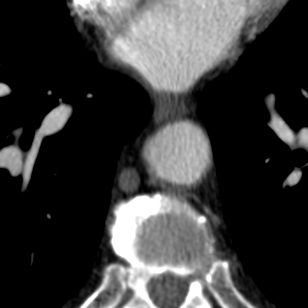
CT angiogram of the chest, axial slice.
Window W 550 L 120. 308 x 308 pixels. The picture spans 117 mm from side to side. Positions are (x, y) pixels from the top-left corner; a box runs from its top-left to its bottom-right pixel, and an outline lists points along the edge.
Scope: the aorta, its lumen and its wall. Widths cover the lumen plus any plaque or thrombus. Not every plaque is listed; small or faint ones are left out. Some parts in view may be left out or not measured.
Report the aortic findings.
Descending aorta: outline (176, 123) (189, 123) (197, 128) (210, 151) (210, 166) (203, 180) (192, 187) (162, 184) (147, 169) (146, 144) (149, 137)
- finding: single lumen, without aneurysm or stenosis
- size: 25 x 25 mm